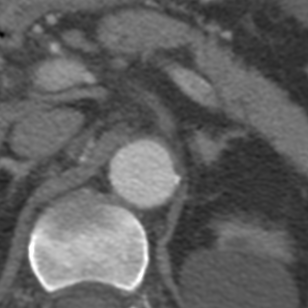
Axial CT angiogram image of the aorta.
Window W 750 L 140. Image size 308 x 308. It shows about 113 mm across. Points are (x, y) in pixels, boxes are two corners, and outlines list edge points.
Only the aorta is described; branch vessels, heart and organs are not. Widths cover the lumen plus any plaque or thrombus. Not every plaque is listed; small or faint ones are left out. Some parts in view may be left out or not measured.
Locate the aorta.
Outline (139, 140) (152, 140) (159, 144) (169, 154) (172, 170) (176, 173) (172, 192) (163, 201) (148, 207) (139, 207) (128, 201) (111, 183) (113, 157) (123, 147).
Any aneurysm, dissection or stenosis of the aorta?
Not aneurysmal, dissected or narrowed.
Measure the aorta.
25 x 24 mm.
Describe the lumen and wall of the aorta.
Contrast-filled lumen: near 270 HU.